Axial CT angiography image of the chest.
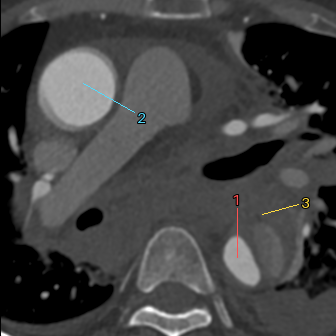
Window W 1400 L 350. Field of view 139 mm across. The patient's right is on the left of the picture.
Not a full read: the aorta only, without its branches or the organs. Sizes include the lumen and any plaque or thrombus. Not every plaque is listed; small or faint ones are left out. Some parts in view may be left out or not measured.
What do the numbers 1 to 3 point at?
1. True lumen of the descending thoracic aorta.
2. Lumen of the ascending aorta.
3. Non-calcified wall material in the descending thoracic aorta.
Borderline calibre of the ascending aorta. Dissection of the descending thoracic aorta. The ascending aorta is spared here and on the rest of the scan: Stanford type B.